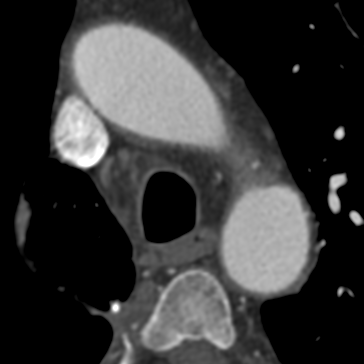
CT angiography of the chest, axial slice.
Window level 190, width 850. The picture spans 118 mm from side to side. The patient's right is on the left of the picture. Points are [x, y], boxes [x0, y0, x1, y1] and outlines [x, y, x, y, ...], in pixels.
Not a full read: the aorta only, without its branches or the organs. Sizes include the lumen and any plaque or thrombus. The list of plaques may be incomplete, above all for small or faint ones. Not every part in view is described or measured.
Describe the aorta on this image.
Ascending aorta: [73, 26, 219, 143]
- finding: single lumen, without aneurysm or stenosis
- size: seen along its length, about 30 mm in width
Descending aorta: [224, 188, 306, 290]
- finding: not aneurysmal, dissected or narrowed
- size: about 27 mm wide, cut at a slant
- lumen: about 350 HU